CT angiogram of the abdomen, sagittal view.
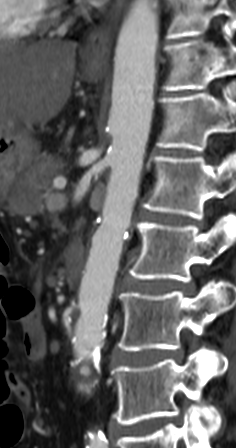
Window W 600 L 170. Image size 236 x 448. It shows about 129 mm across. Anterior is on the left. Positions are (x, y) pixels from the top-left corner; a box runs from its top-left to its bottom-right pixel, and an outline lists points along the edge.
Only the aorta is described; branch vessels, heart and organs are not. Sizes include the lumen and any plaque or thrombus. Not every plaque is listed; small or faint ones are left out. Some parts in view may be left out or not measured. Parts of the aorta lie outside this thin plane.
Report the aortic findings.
Aorta from the descending thoracic part to the abdominal part outline (138, 0) (146, 0) (158, 27) (153, 101) (129, 235) (121, 242) (107, 303) (112, 308) (106, 310) (101, 374) (89, 386) (89, 379) (69, 372) (77, 355) (68, 318) (86, 272) (88, 239) (101, 222) (97, 216) (108, 192) (115, 50): single lumen, without aneurysm or stenosis, greatest width here about 22 mm. Non-calcified plaque or thrombus: (76, 312); (76, 370); (96, 225). Wall calcification: (74, 339); (97, 357); (98, 220); (105, 317); (126, 235).